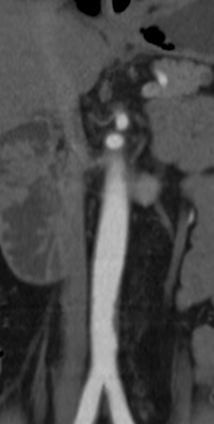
Coronal CT angiography reformat of the abdominal aorta.
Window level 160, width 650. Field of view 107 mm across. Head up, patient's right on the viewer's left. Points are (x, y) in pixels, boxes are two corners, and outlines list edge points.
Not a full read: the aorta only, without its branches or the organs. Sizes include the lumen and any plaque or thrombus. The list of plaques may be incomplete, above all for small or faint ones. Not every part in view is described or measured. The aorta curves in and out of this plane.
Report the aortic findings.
Abdominal aorta outline (112, 167) (119, 169) (125, 186) (126, 200) (126, 236) (122, 267) (112, 305) (112, 331) (116, 340) (113, 355) (120, 391) (107, 391) (105, 388) (100, 391) (84, 391) (93, 364) (93, 271): normal, up to about 14 mm wide on this picture.